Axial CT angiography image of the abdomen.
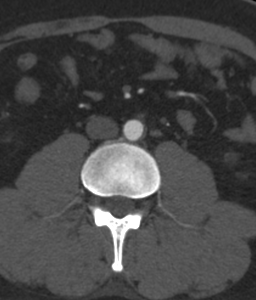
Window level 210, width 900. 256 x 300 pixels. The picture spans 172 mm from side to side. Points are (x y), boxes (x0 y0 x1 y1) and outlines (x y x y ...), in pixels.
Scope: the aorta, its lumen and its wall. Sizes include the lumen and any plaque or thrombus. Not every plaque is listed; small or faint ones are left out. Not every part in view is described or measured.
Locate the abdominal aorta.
(124 121 146 141).
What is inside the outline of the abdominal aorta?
Patent lumen: outline (129 121 138 121 142 125 141 134 135 139 129 139 124 133 124 126). Non-calcified wall material: (144 132), along the left wall, near 40 HU.
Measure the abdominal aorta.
About 15 mm across.
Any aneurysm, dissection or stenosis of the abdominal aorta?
Single lumen, without aneurysm or stenosis.